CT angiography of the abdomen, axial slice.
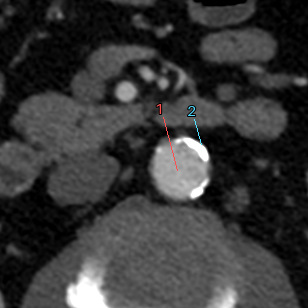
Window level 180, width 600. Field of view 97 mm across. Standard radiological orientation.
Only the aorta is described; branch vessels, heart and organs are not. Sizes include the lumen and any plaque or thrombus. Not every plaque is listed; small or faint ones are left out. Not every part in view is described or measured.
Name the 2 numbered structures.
1. Contrast-filled lumen of the abdominal aorta.
2. Wall calcification in the abdominal aorta.
No aneurysm, dissection or stenosis here. Atherosclerosis, with aortic wall calcification.